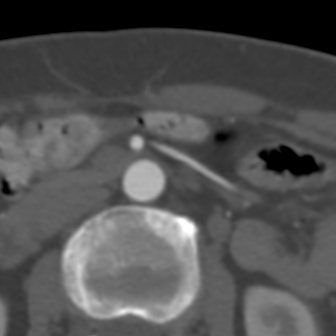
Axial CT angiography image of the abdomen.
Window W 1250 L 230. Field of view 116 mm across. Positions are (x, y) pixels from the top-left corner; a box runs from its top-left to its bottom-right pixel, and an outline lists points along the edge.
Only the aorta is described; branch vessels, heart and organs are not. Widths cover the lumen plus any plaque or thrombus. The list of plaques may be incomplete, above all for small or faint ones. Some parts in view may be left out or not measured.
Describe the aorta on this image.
Abdominal aorta: (124, 160)-(164, 200)
- finding: unremarkable
- size: measuring 15 by 14 mm